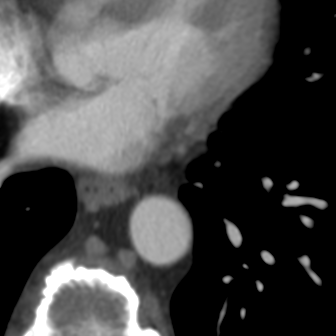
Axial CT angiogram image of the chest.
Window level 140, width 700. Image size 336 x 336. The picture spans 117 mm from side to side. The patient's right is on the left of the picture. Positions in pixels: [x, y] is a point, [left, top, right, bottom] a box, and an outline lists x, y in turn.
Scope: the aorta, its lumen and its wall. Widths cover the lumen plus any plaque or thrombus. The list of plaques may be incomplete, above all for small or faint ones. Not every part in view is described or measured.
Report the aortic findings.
Descending aorta [132, 201, 185, 261]: unremarkable, 22 x 18 mm.